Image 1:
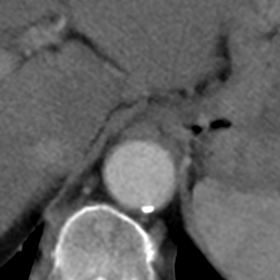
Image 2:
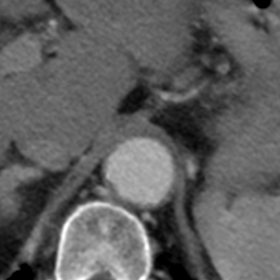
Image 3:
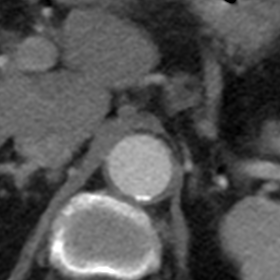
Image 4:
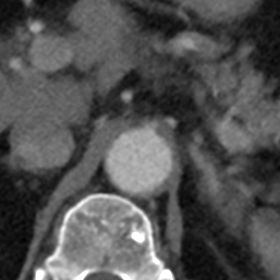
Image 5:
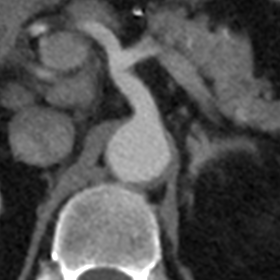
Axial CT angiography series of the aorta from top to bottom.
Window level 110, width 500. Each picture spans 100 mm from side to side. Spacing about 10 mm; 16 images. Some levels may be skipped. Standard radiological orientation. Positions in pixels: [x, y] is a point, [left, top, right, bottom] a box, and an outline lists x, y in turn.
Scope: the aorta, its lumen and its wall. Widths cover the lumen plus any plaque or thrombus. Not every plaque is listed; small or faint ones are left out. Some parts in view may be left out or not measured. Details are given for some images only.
Image 5. Abdominal aorta [107, 115, 172, 185]: no aneurysm, dissection or stenosis, diameter about 24 mm. Non-calcified wall material: [153, 180], on the posterior side.
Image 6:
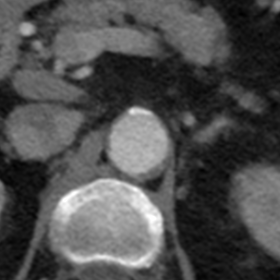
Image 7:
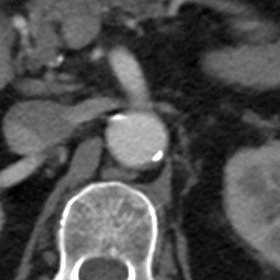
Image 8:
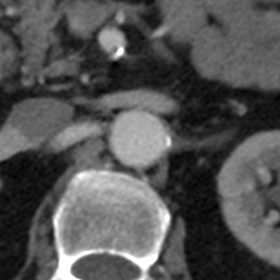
Image 7. Abdominal aorta [109, 113, 170, 168]: no aneurysm, dissection or stenosis, measuring 23 by 19 mm. Wall calcification: [117, 117], on the right anterior side; [157, 156], on the left posterior side.
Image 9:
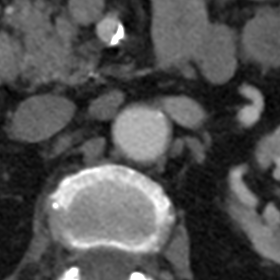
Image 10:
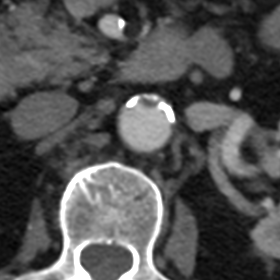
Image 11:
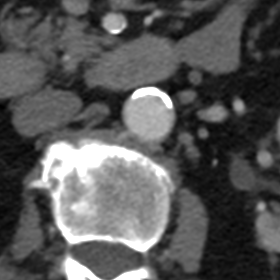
Image 10. Abdominal aorta [120, 94, 174, 149]: not aneurysmal, dissected or narrowed, measuring 20 by 20 mm. Lumen: [145, 128]. Non-calcified wall material: [147, 103], on the anterior side. Wall calcification: [169, 112], along the left anterior wall.
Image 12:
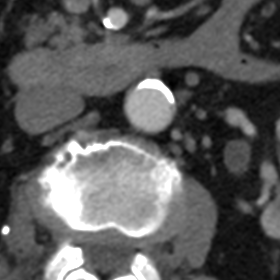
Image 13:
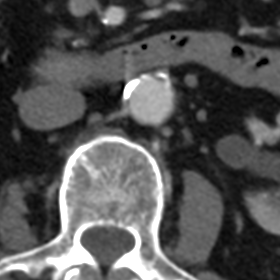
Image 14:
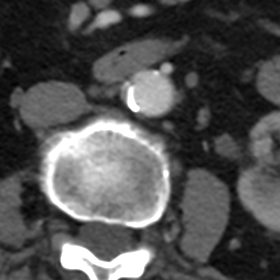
Image 12. Abdominal aorta [126, 79, 174, 131]: no aneurysm, dissection or stenosis, measuring 19 by 18 mm. Lumen: [148, 108]. Wall calcification: [149, 83], on the anterior side.
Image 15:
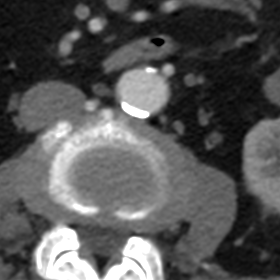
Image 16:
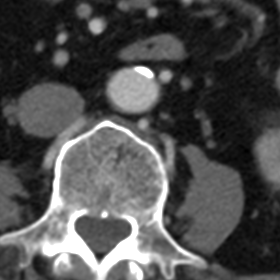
Image 16. Abdominal aorta [107, 66, 157, 114]: single lumen, without aneurysm or stenosis, measuring 18 by 17 mm. Wall calcification: [145, 71], on the left anterior side.
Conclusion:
No aneurysm, dissection or stenosis on these images. Atherosclerosis, with calcified and non-calcified wall material.